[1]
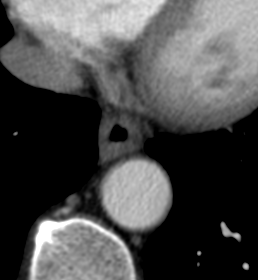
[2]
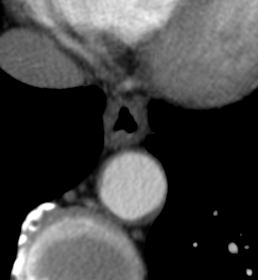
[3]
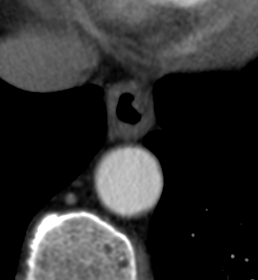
Consecutive axial CT angiogram images running from head to feet.
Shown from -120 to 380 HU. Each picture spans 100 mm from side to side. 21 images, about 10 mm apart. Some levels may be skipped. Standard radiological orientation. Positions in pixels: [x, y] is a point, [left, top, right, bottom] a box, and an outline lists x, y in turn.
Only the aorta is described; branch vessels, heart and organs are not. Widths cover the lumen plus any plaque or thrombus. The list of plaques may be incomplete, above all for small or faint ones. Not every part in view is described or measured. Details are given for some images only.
Image 2. Descending thoracic aorta [98, 153, 166, 223]: not aneurysmal, dissected or narrowed, 28 x 27 mm. Non-calcified plaque or thrombus: [150, 215], along the left posterior wall.
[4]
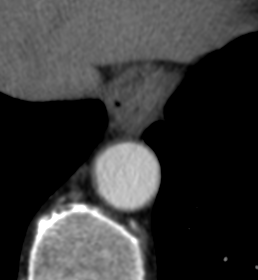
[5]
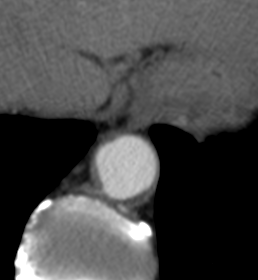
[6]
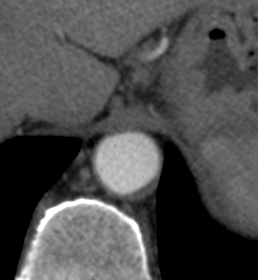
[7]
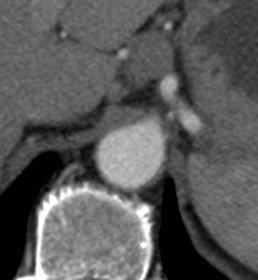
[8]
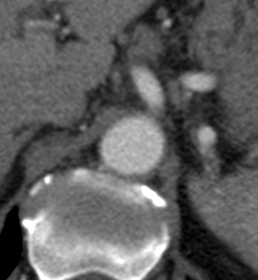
Image 6. Aorta [96, 132, 161, 199]: single lumen, without aneurysm or stenosis, measuring 27 by 25 mm. Non-calcified plaque or thrombus: [145, 190], along the left posterior wall.
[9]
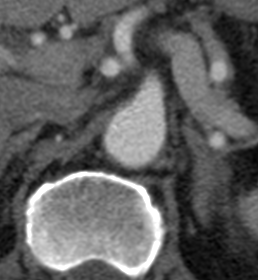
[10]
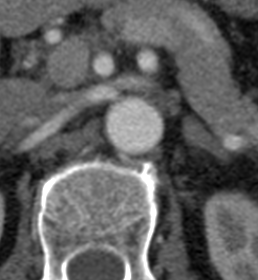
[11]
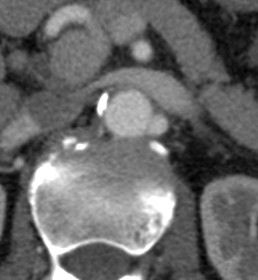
Image 11. Aorta [96, 86, 159, 140]: single lumen, without aneurysm or stenosis, 25 x 21 mm. Lumen: [129, 114]. Calcified plaque: [102, 103], on the right side.
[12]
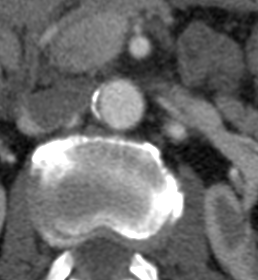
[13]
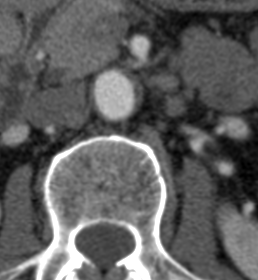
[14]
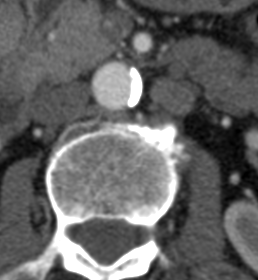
Image 13. Abdominal aorta [89, 65, 143, 121]: single lumen, without aneurysm or stenosis, diameter about 22 mm. Lumen: [114, 95]. Non-calcified plaque or thrombus: [137, 87], along the left anterior wall.
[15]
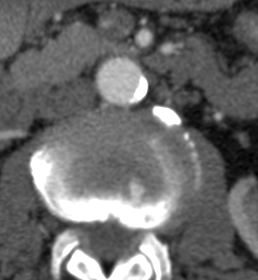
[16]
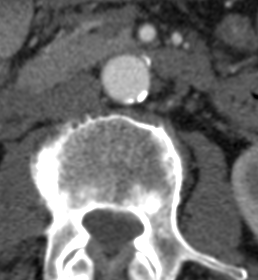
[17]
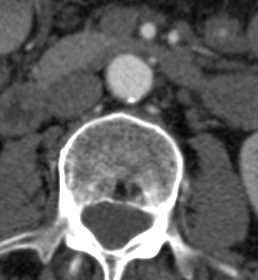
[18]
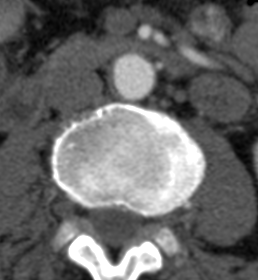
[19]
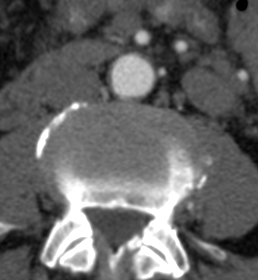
Image 19. Abdominal aorta [108, 55, 154, 100]: single lumen, without aneurysm or stenosis, diameter about 18 mm.
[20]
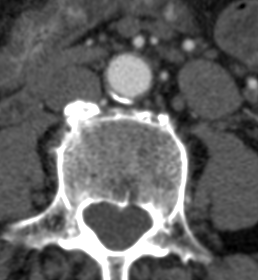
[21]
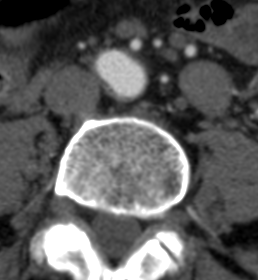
Image 21. Abdominal aorta [96, 51, 145, 100]: single lumen, without aneurysm or stenosis, short axis about 16 mm (oblique cut).
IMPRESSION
No aneurysm, dissection or stenosis on these images. Atherosclerosis, with calcified plaque and non-calcified plaque or thrombus.